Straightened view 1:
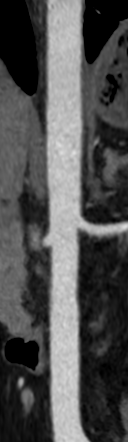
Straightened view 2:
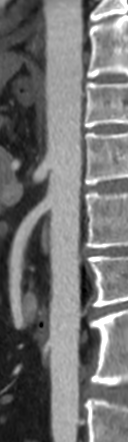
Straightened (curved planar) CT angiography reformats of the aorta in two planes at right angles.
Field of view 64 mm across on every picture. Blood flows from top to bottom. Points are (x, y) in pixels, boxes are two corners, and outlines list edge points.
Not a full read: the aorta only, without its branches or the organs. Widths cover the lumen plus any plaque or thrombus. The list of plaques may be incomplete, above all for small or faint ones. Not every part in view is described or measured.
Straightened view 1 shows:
Aorta from the descending thoracic part to the abdominal part outline (49, 0) (78, 0) (80, 6) (78, 14) (79, 63) (77, 66) (80, 122) (77, 204) (83, 223) (74, 232) (76, 244) (74, 298) (77, 312) (76, 410) (79, 426) (87, 441) (55, 441) (54, 433) (51, 356) (53, 246) (46, 241) (51, 232) (48, 157): normal, up to about 16 mm wide on this picture.
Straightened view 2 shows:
Aorta from the descending thoracic part to the abdominal part outline (51, 0) (79, 0) (81, 24) (75, 441) (55, 441) (52, 437) (52, 348) (49, 341) (54, 294) (53, 211) (45, 204) (50, 191) (51, 170) (43, 166) (50, 146) (47, 3): unremarkable, greatest width here about 16 mm.
Impression:
Normal aorta here.